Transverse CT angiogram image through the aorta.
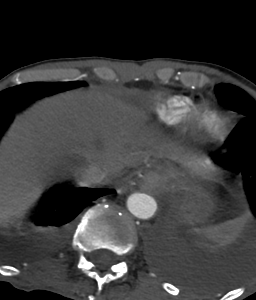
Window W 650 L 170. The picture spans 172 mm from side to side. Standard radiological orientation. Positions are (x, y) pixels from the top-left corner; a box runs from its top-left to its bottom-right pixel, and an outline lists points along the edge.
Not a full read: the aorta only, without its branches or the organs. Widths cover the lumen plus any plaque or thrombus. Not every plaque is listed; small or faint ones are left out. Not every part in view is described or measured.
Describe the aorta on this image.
Aorta (127, 193)-(157, 219): single lumen, without aneurysm or stenosis, short axis about 16 mm (oblique cut).